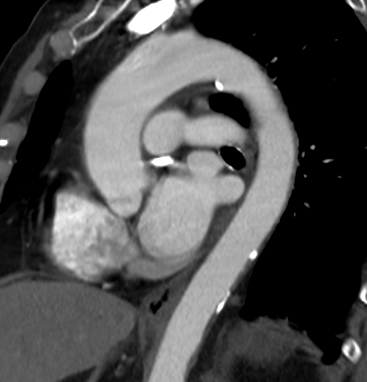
Oblique sagittal (candy-cane) CT angiogram reformat of the thoracic aorta.
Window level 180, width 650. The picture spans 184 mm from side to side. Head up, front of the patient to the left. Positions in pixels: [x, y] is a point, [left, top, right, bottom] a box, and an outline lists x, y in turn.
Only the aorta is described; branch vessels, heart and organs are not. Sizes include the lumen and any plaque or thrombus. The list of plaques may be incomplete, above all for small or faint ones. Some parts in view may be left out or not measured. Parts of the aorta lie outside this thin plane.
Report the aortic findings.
Aorta from the ascending part to the abdominal part [78, 36, 297, 381]: no aneurysm, dissection or stenosis, greatest width here about 28 mm. Non-calcified wall material: outline [271, 84, 277, 87, 277, 94, 287, 107, 286, 113, 278, 106, 278, 101, 270, 87]. Wall calcification: [219, 86]; [253, 255].